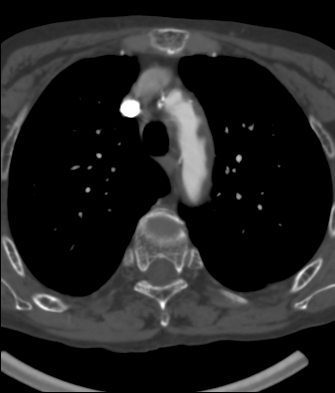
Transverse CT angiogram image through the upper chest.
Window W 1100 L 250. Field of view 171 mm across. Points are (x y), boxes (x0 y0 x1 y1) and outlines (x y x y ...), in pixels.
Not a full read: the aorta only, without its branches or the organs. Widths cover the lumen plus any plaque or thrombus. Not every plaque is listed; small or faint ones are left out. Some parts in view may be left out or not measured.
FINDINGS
Aortic arch outline (173 89 181 89 197 104 206 122 213 147 209 187 196 203 187 202 178 191 176 183 176 162 179 150 178 127 159 105 159 99): no aneurysm, dissection or stenosis, cut lengthwise, about 18 mm wide. Contrast-filled lumen: outline (173 89 179 90 185 100 192 101 194 113 199 118 195 133 199 139 203 140 206 174 194 201 189 197 183 185 177 123 170 118 170 114 162 105). Non-calcified wall material: (181 188); (204 134); (205 186). Wall calcification: (163 98).
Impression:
No aneurysm, dissection or stenosis here. Calcified and non-calcified wall material.